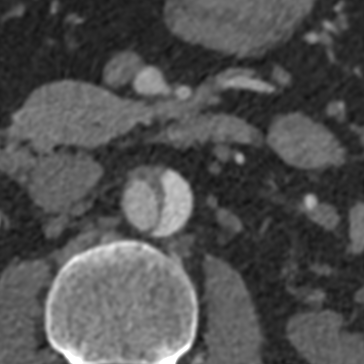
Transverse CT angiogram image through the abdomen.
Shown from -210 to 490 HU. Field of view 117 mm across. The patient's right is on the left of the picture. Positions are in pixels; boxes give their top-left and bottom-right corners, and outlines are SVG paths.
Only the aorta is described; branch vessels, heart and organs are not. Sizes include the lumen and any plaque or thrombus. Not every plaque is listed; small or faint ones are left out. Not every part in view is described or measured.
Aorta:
Abdominal aorta outline M149 167H165L176 172L191 193L187 218L168 235L140 229L125 210L129 181Z: dissection, with two lumens, 22 x 21 mm. True lumen: outline M135 180L145 182L156 200L155 223L145 229H140L125 210V193Z, along the right wall, about 210 HU. False lumen: outline M167 170L186 182L191 193L189 214L172 233L161 232V222L169 214L161 181Z, along the left wall, near 290 HU. Non-calcified wall material: (x=152, y=176), on the anterior side, near 70 HU.
Summary:
Dissection of the abdominal aorta.